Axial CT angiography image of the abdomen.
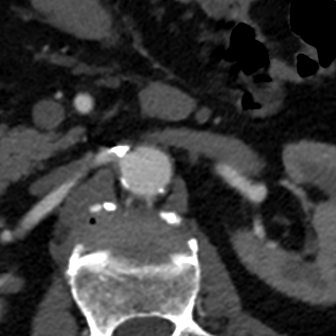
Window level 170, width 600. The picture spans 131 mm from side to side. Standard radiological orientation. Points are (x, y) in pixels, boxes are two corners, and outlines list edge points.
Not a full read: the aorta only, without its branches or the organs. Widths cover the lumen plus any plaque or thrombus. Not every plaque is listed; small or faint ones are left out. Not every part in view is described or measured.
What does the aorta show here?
Abdominal aorta (118, 147)-(168, 192): no aneurysm, dissection or stenosis, measuring 22 by 18 mm. Calcified plaque: (121, 150), on the right anterior side; (124, 182), on the right posterior side.